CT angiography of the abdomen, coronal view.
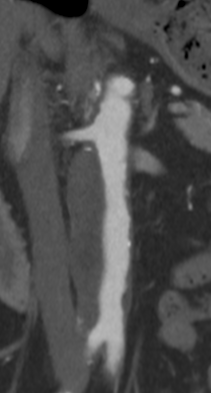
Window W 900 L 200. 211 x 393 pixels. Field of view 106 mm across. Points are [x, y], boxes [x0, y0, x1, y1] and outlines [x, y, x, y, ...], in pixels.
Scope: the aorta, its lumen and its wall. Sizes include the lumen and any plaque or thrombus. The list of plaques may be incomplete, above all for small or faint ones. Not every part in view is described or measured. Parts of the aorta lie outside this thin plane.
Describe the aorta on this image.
Abdominal aorta [66, 78, 134, 340]: dissection, up to about 31 mm wide on this picture. True lumen: [110, 128]. False lumen: outline [91, 141, 98, 151, 105, 184, 102, 236, 105, 271, 98, 296, 98, 322, 87, 334, 87, 339, 82, 340, 83, 328, 76, 314, 79, 298, 71, 272, 72, 211, 66, 195, 68, 171, 77, 158, 92, 152, 94, 149, 88, 146]; outline [127, 282, 130, 283, 130, 290, 127, 292, 126, 301, 127, 319, 124, 320, 122, 319, 121, 300]; [131, 258].